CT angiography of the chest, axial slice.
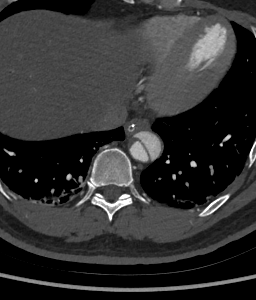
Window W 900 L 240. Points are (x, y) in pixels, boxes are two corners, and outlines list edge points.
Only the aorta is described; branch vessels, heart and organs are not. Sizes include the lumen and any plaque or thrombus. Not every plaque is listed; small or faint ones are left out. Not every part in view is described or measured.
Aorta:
Descending aorta outline (139, 132) (148, 132) (158, 139) (160, 150) (155, 158) (143, 161) (135, 158) (131, 154) (128, 148) (129, 141): dissected, with a true and a false lumen. True lumen: outline (136, 141) (140, 142) (145, 150) (148, 157) (146, 161) (135, 158) (131, 154) (130, 148), along the right posterior wall. False lumen: outline (139, 132) (148, 132) (158, 139) (160, 150) (155, 158) (151, 159) (144, 143) (138, 137) (134, 136), on the left anterior side, about 350 HU. Non-calcified plaque or thrombus: (132, 141), on the right side.
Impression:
Dissection of the descending aorta.